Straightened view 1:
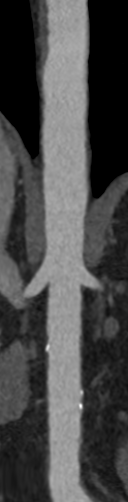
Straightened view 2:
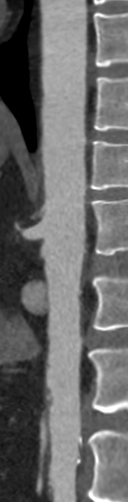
CT angiogram: the aorta straightened along its center line, two perpendicular views.
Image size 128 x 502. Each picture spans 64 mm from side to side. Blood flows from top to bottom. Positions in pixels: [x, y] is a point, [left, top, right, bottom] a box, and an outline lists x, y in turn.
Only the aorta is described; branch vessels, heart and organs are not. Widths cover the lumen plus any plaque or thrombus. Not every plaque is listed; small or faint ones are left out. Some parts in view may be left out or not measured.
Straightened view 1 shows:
Aorta from the descending thoracic part to the abdominal part: [38, 0, 88, 501]
- finding: not aneurysmal, dissected or narrowed
- size: up to about 24 mm wide on this picture
- non-calcified plaque or thrombus: outline [40, 0, 46, 0, 48, 10, 47, 44, 49, 49, 44, 64, 41, 63, 38, 36, 41, 32], about 40 HU
- wall calcification: [48, 347]; [80, 406]
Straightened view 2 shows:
Aorta from the descending thoracic part to the abdominal part: [35, 0, 87, 501]
- finding: single lumen, without aneurysm or stenosis
- size: greatest width here about 22 mm
- non-calcified plaque or thrombus: [51, 492]; [77, 486]
- wall calcification: [78, 461]
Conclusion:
No aneurysm, dissection or stenosis here. Atherosclerosis, with calcified plaque and non-calcified plaque or thrombus.